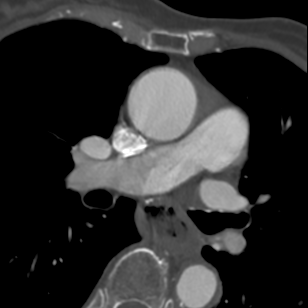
Transverse CT angiogram image through the chest.
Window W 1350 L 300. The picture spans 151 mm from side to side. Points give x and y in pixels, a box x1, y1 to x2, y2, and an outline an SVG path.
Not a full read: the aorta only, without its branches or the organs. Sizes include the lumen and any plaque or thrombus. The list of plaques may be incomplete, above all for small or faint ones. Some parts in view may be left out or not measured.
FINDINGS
Ascending aorta x1=128 y1=69 x2=196 y2=139: single lumen, without aneurysm or stenosis, about 34 mm across.
Descending aorta x1=176 y1=261 x2=221 y2=307: no aneurysm, dissection or stenosis, partly outside the picture. Contrast-filled lumen: (x=196, y=286). Non-calcified plaque or thrombus: outline M183 261H196L197 264L187 267L181 275H178L176 268Z, along the right anterior wall; outline M217 283L221 285V298L216 304L203 307L212 297Z, on the left posterior side.
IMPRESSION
No aneurysm, dissection or stenosis here. Atherosclerosis, with non-calcified plaque or thrombus.